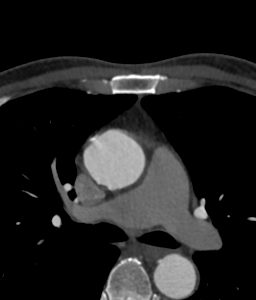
Transverse CT angiogram image through the chest.
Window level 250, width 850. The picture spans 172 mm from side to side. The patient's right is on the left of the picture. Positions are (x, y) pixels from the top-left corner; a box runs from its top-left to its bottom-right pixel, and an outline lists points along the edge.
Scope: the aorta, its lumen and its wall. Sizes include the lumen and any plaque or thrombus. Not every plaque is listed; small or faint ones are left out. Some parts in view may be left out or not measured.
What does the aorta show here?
Ascending aorta outline (109, 130) (119, 131) (131, 138) (140, 147) (144, 155) (144, 166) (140, 175) (132, 183) (123, 187) (117, 187) (114, 190) (109, 190) (103, 184) (96, 184) (84, 164) (86, 143) (92, 137): wider than usual, measuring 42 by 38 mm.
Descending aorta outline (170, 254) (178, 254) (187, 259) (193, 266) (195, 282) (192, 290) (183, 297) (173, 298) (166, 295) (158, 288) (154, 281) (154, 272) (158, 265) (158, 261): no aneurysm, dissection or stenosis, partly outside the picture.